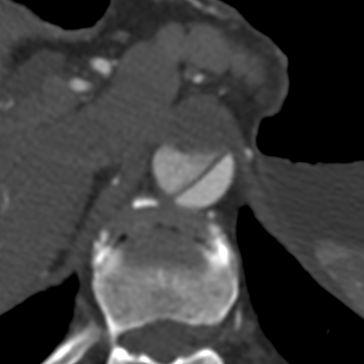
Transverse CT angiography image through the aorta.
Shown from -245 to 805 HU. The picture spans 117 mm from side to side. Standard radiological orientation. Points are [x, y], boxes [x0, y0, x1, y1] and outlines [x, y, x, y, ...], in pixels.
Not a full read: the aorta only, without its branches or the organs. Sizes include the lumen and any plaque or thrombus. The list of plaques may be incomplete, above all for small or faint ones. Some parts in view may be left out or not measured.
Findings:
Aorta outline [183, 126, 205, 126, 213, 130, 232, 157, 232, 175, 224, 192, 202, 207, 180, 205, 160, 185, 154, 173, 156, 153, 166, 139]: dissection, with two lumens, diameter about 25 mm. True lumen: [210, 188], along the left posterior wall. False lumen: outline [164, 148, 198, 157, 203, 165, 193, 179, 173, 192, 167, 192, 154, 173, 154, 158], along the right wall, about 350 HU. Non-calcified plaque or thrombus: outline [183, 126, 205, 126, 222, 139, 226, 154, 210, 170, 206, 164, 211, 154, 190, 156, 165, 146, 166, 139], along the anterior wall, near 50 HU.
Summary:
Dissection of the aorta.